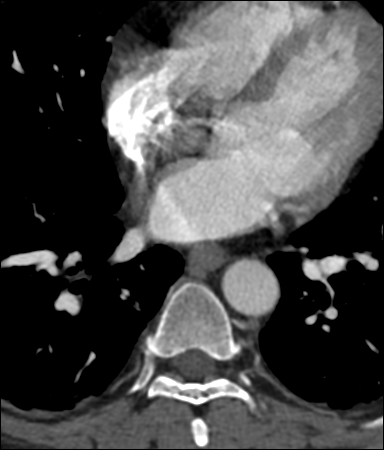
CT angiography of the chest, axial slice.
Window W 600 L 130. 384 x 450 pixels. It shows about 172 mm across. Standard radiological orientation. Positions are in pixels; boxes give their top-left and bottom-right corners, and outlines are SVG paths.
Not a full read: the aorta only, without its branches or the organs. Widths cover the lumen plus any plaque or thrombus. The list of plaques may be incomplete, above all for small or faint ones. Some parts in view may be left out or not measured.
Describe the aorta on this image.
Descending thoracic aorta x1=225 y1=263 x2=275 y2=312: unremarkable, measuring 24 by 22 mm.